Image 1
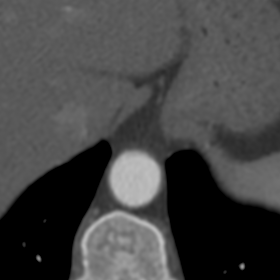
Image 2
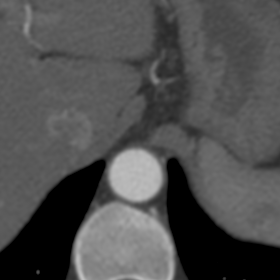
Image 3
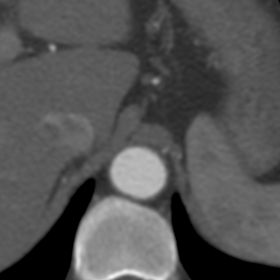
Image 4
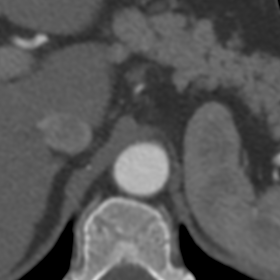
Consecutive axial CT angiography images running from head to feet.
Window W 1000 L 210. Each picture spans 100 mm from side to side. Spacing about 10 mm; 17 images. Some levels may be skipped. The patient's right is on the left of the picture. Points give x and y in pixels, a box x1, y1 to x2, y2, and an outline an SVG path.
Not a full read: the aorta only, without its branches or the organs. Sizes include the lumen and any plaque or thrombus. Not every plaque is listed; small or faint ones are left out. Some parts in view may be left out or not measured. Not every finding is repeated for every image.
Image 4. Aorta outline M136 141L156 143L167 154L169 175L152 194H131L114 179L116 156Z: normal, about 20 mm across.
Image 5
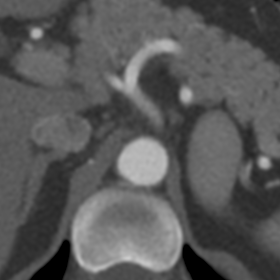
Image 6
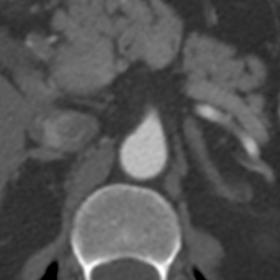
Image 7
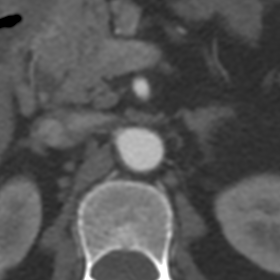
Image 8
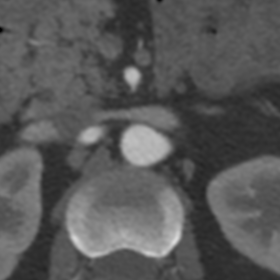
Image 6. Abdominal aorta outline M146 118H155L162 125L165 164L155 176L136 179L123 170L119 149L125 137Z: unremarkable, about 16 mm wide, cut at a slant.
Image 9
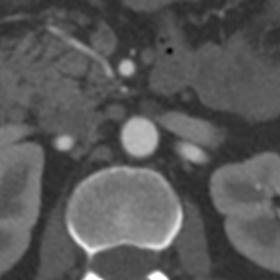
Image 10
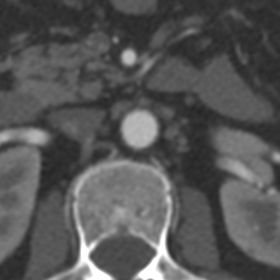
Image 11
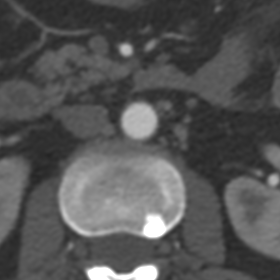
Image 10. Abdominal aorta outline M135 109L148 111L158 125L154 140L145 147L130 146L121 132L123 119Z: normal, measuring 14 by 13 mm.
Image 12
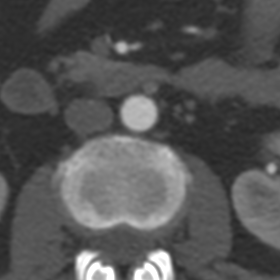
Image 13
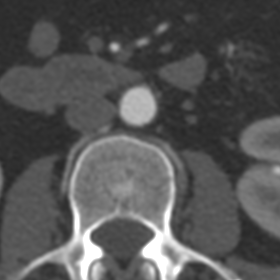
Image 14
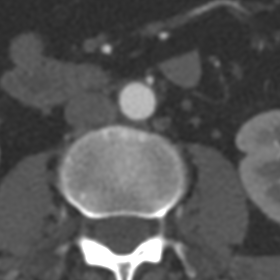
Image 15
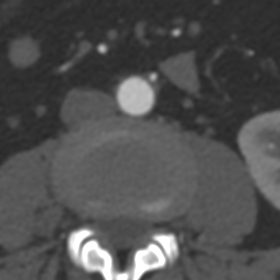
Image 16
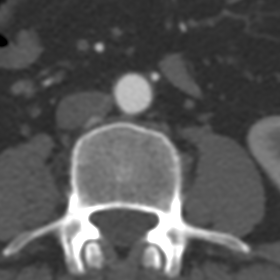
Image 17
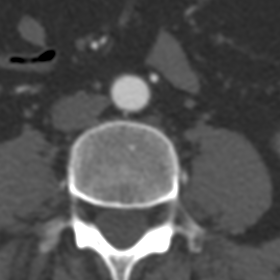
Image 14. Abdominal aorta outline M129 83H143L154 92V110L145 119H131L119 107V93Z: normal, about 13 mm across.
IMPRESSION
Normal aorta on these images.